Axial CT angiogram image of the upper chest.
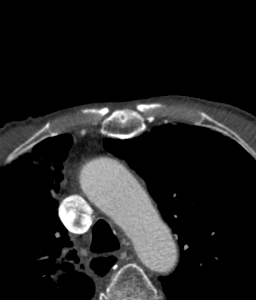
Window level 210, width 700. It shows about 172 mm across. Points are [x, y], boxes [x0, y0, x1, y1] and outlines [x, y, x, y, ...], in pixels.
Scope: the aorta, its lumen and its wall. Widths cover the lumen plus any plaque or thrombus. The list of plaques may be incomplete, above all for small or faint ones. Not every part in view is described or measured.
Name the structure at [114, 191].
Lumen of the aortic arch.
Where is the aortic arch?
Outline [103, 153, 108, 153, 118, 159, 145, 184, 148, 194, 156, 207, 159, 219, 176, 239, 177, 264, 171, 271, 167, 273, 157, 273, 144, 267, 140, 263, 134, 250, 132, 240, 125, 231, 109, 215, 91, 201, 83, 191, 80, 182, 82, 168, 97, 155].
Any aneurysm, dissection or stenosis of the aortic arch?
No aneurysm, dissection or stenosis.
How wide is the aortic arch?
Seen along its length, about 33 mm in width.
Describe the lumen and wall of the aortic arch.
Lumen: about 330 HU. Non-calcified plaque or thrombus: [106, 155]; outline [132, 171, 145, 184, 147, 188, 146, 193, 131, 174].